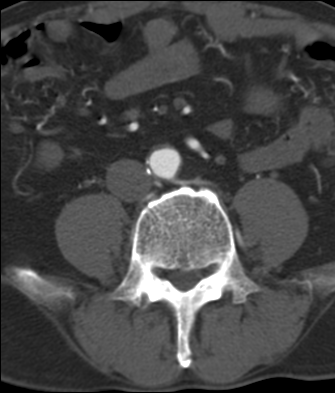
Transverse CT angiography image through the abdomen.
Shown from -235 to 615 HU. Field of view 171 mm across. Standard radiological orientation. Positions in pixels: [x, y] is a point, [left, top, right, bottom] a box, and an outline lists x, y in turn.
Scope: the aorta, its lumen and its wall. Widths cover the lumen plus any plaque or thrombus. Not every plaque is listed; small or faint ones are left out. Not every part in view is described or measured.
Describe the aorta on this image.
Abdominal aorta: outline [159, 144, 169, 145, 180, 157, 180, 165, 171, 178, 151, 177, 144, 173, 145, 158, 148, 152]
- finding: no aneurysm, dissection or stenosis
- size: about 19 mm across
- contrast-filled lumen: outline [165, 148, 173, 149, 180, 160, 171, 178, 156, 175, 147, 162, 154, 151], about 450 HU
- non-calcified plaque or thrombus: [160, 146], along the right anterior wall, near 50 HU